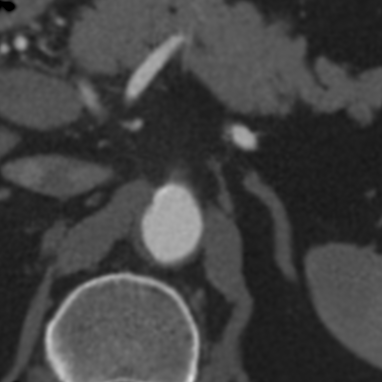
CT angiogram of the aorta, axial slice.
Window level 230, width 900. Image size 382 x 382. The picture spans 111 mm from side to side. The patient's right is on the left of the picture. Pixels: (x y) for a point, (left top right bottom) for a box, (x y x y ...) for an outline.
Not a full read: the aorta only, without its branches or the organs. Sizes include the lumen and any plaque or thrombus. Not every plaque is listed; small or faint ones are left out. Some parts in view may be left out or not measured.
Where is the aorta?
(142 186 201 261).
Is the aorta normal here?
No aneurysm, dissection or stenosis.
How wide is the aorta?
Short axis about 17 mm (oblique cut).
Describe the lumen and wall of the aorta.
Contrast-filled lumen: about 370 HU.